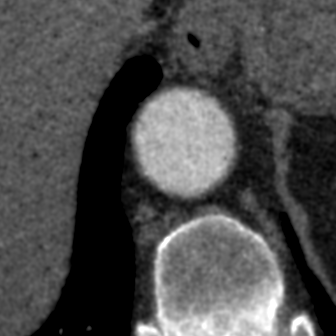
Transverse CT image through the chest.
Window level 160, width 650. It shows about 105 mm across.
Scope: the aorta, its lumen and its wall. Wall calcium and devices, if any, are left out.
The image passes through the descending thoracic aorta.
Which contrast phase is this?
Contrast-enhanced, arterial phase. Attenuation in the aorta is near 290 HU.
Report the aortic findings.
No aneurysm or dissection.